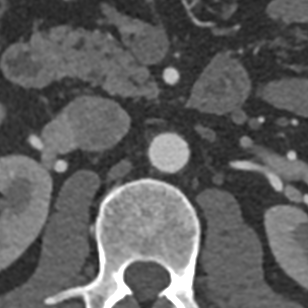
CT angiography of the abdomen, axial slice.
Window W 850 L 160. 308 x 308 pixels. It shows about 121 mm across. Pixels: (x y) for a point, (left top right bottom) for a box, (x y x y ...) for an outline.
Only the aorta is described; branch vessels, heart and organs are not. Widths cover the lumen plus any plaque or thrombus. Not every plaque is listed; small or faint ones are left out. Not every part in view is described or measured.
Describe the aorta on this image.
Abdominal aorta (149 134 187 171): no aneurysm, dissection or stenosis, diameter about 15 mm.